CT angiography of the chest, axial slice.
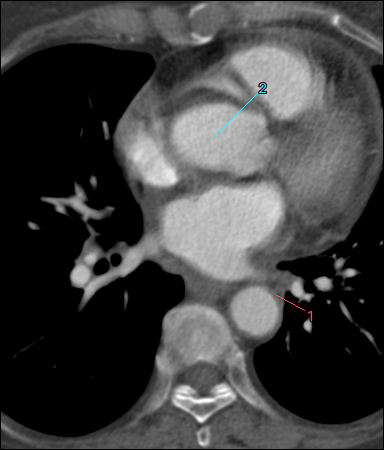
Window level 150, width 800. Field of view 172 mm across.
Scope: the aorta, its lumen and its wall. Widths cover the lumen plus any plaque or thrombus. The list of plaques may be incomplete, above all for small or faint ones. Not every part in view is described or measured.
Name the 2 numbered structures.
1. Non-calcified wall material in the descending aorta.
2. Patent lumen of the proximal ascending aorta.
No aneurysm, dissection or stenosis here. Atherosclerosis, with non-calcified plaque or thrombus.